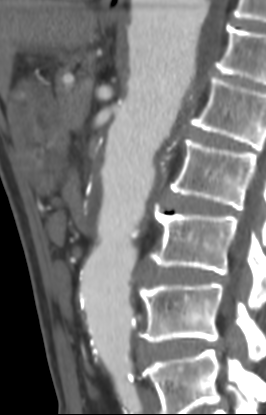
CT angiogram of the abdomen, sagittal view.
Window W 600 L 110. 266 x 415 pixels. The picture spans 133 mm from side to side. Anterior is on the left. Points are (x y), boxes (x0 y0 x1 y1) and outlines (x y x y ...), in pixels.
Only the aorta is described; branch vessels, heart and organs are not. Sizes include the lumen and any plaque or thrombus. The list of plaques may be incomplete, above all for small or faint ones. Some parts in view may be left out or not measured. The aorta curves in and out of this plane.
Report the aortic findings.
Aorta from the descending thoracic part to the abdominal part: (84 0 228 249)
- finding: aneurysmal
- size: up to about 44 mm wide on this picture
- contrast-filled lumen: outline (138 0 206 0 208 7 194 48 194 74 169 135 151 158 153 183 135 226 139 231 132 234 128 246 100 239 98 220 104 195 101 168 112 143 108 130 115 106 128 94 128 28 133 3)
- non-calcified wall material: outline (99 153 104 157 100 168 103 195 97 220 99 240 94 243 84 219 86 212 90 219 94 218 95 208 93 206 86 208 85 205 88 200 93 202 99 193 97 184 92 188 89 186 93 174 93 158); outline (207 0 228 3 222 51 211 63 216 73 207 74 191 97 189 122 163 155 165 181 145 228 138 228 154 183 152 158 170 135 195 74)
Abdominal aorta: outline (101 240 103 247 115 242 135 250 130 278 135 280 137 306 132 308 140 317 140 331 131 345 132 364 100 364 94 359 97 355 89 343 89 330 77 311 80 270)
- finding: mildly dilated
- size: greatest width here about 27 mm
- non-calcified wall material: (83 315); outline (131 290 134 291 136 302 133 307 129 303); outline (132 330 135 330 137 335 135 343 130 345 129 338)